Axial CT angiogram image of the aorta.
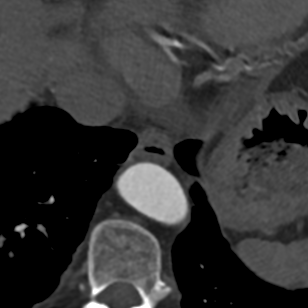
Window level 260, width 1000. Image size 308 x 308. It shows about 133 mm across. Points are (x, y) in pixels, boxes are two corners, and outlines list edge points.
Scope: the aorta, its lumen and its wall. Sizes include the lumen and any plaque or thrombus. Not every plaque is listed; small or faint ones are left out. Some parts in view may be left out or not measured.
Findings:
Aorta (118, 164)-(186, 222): no aneurysm, dissection or stenosis, short axis about 21 mm (oblique cut).
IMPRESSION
No aneurysm, dissection or stenosis here.